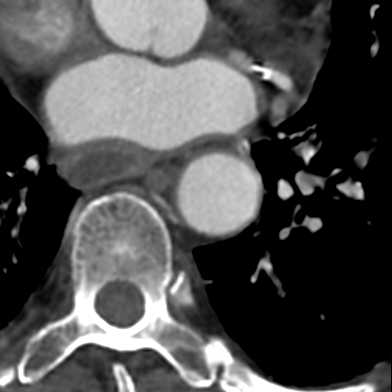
Transverse CT angiogram image through the chest.
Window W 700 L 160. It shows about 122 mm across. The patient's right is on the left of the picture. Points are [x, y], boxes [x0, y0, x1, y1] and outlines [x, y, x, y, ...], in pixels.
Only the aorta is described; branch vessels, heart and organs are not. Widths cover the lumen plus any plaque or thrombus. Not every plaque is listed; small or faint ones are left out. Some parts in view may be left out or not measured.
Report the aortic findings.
Descending thoracic aorta outline [206, 153, 244, 157, 261, 179, 255, 216, 228, 234, 198, 232, 182, 218, 176, 205, 176, 187, 182, 171]: not aneurysmal, dissected or narrowed, diameter about 26 mm.